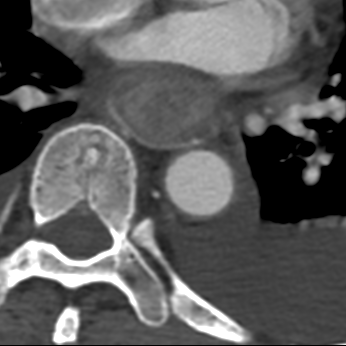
Transverse CT angiography image through the chest.
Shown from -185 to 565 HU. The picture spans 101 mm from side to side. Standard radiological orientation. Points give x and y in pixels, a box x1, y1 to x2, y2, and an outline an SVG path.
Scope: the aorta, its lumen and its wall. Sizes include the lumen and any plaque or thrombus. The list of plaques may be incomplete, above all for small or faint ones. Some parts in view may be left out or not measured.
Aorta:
Descending aorta x1=166 y1=151 x2=231 y2=214: single lumen, without aneurysm or stenosis, 19 x 19 mm. Patent lumen: about 310 HU.
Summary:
No aneurysm, dissection or stenosis here.